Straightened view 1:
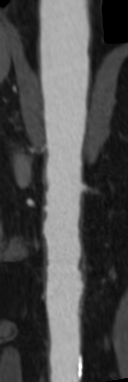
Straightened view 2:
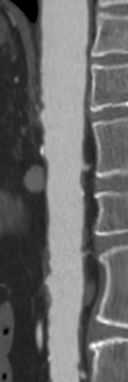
Straightened (curved planar) CT angiography reformats of the aorta in two planes at right angles.
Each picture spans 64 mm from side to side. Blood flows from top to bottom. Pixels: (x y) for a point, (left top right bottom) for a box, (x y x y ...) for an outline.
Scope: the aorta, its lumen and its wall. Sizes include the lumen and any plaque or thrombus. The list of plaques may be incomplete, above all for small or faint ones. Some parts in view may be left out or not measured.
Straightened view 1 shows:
Aorta from the descending thoracic part to the abdominal part (39 0 89 381): single lumen, without aneurysm or stenosis, greatest width here about 24 mm. Non-calcified wall material: (44 265); (81 229); (83 265). Calcified plaque: (79 366).
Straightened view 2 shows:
Aorta from the descending thoracic part to the abdominal part (39 0 88 381): not aneurysmal, dissected or narrowed, up to about 23 mm wide on this picture. Non-calcified wall material: (45 265); (47 300). Calcified plaque: (42 151).
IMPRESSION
No aneurysm, dissection or stenosis here. Atherosclerosis, with calcified and non-calcified wall material.